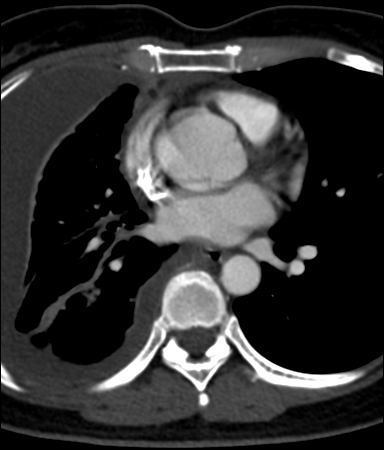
Axial CT angiogram image of the chest.
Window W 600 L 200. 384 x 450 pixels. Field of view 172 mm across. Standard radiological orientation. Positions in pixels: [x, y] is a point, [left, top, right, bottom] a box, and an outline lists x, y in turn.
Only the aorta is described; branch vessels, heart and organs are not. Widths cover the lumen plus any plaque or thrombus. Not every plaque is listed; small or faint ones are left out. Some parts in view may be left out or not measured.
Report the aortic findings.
[{"segment": "proximal ascending aorta", "location": "[156, 110, 243, 182]", "finding": "single lumen, without aneurysm or stenosis", "size": "about 30 mm wide, cut at a slant"},
{"segment": "descending thoracic aorta", "location": "[222, 257, 258, 293]", "finding": "normal", "size": "about 17 mm across"}]